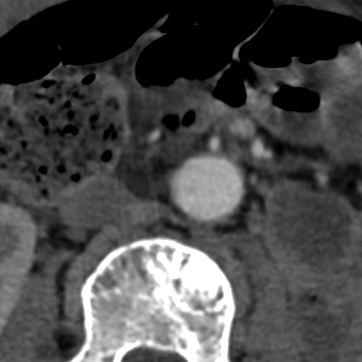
Axial CT angiogram image of the abdomen.
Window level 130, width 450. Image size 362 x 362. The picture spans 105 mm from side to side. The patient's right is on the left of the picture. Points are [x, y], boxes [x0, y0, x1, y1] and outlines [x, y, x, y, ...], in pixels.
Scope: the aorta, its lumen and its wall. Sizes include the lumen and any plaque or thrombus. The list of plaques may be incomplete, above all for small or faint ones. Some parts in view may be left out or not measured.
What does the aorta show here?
[{"segment": "abdominal aorta", "location": "outline [199, 157, 225, 159, 241, 177, 239, 201, 218, 218, 195, 218, 176, 201, 173, 178, 190, 159]", "finding": "single lumen, without aneurysm or stenosis", "size": "20 x 18 mm"}]